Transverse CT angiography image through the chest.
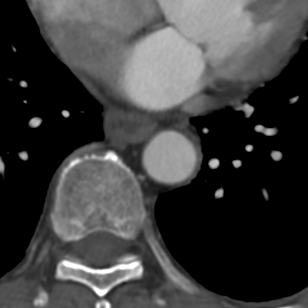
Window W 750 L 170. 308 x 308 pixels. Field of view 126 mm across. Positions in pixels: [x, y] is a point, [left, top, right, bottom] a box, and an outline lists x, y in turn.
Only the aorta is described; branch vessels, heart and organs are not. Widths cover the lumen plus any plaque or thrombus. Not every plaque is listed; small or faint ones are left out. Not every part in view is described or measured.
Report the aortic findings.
[{"segment": "descending aorta", "location": "outline [165, 132, 180, 135, 194, 152, 194, 164, 190, 172, 180, 180, 161, 180, 147, 170, 146, 150]", "finding": "no aneurysm, dissection or stenosis", "size": "measuring 20 by 20 mm"}]